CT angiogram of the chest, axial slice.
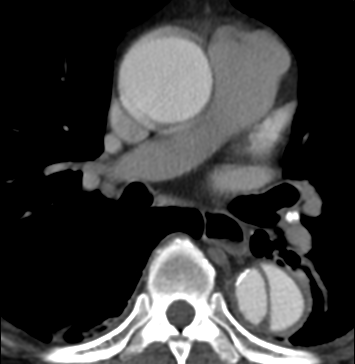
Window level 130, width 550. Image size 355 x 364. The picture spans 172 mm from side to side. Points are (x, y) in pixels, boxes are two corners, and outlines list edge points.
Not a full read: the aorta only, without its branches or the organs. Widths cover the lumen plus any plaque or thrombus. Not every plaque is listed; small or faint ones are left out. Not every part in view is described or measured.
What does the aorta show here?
Ascending aorta: (119, 33)-(211, 126)
- finding: dilated
- size: about 45 mm across
Descending aorta: (235, 264)-(302, 330)
- finding: dissected, with a true and a false lumen
- size: measuring 34 by 29 mm
- true lumen: (250, 296), along the right wall, about 260 HU
- false lumen: (281, 319), on the left posterior side, near 260 HU
The ascending aorta is spared here and on the rest of the scan: Stanford type B.